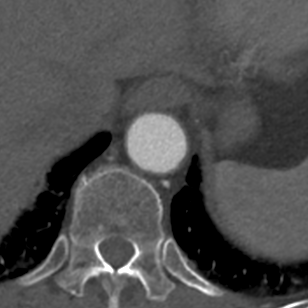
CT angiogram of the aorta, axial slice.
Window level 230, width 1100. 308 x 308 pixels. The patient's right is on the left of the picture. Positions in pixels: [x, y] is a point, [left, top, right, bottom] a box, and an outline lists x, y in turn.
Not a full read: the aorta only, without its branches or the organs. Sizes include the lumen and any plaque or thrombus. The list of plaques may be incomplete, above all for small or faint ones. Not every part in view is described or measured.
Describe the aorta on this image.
Aorta outline [144, 115, 169, 117, 176, 122, 183, 134, 185, 152, 176, 164, 165, 172, 142, 168, 128, 152, 128, 133, 132, 125]: single lumen, without aneurysm or stenosis.